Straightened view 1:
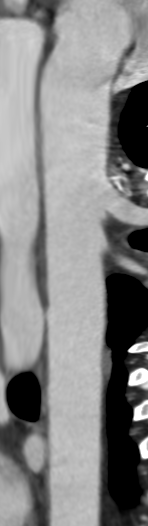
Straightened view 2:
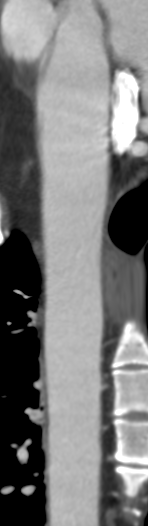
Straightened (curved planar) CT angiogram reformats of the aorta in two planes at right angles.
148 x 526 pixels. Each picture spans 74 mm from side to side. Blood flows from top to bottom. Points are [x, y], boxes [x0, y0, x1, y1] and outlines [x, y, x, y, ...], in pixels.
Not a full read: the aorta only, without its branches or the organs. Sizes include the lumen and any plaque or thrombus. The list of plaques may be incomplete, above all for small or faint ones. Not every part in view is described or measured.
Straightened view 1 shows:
Aorta from the ascending part to the descending thoracic part outline [71, 0, 78, 1, 97, 56, 113, 71, 105, 77, 110, 87, 104, 168, 112, 178, 110, 189, 129, 204, 115, 216, 108, 210, 98, 220, 105, 246, 98, 261, 103, 323, 96, 525, 52, 525, 51, 514, 50, 293, 41, 86, 59, 40, 57, 19, 69, 10]: not aneurysmal, dissected or narrowed, greatest width here about 34 mm.
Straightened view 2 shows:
Aorta from the ascending part to the descending thoracic part [37, 0, 110, 525]: slightly wide in the ascending part (borderline), with no dissection or stenosis, up to about 35 mm wide on this picture.
IMPRESSION
Borderline calibre of the ascending aorta.